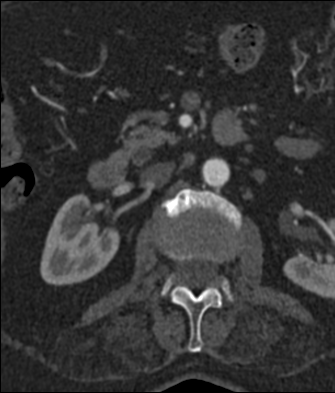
Transverse CT angiogram image through the abdomen.
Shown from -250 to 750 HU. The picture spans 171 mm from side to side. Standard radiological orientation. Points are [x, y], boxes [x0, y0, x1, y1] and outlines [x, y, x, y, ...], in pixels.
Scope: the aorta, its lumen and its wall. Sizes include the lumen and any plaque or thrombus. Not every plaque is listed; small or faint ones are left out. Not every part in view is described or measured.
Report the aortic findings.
Abdominal aorta: outline [208, 160, 222, 160, 227, 165, 228, 177, 222, 185, 210, 185, 204, 179, 203, 166]
- finding: not aneurysmal, dissected or narrowed
- size: measuring 14 by 13 mm
- lumen: about 430 HU